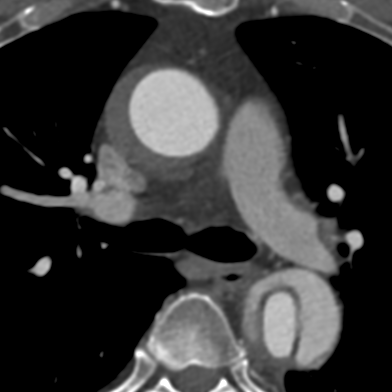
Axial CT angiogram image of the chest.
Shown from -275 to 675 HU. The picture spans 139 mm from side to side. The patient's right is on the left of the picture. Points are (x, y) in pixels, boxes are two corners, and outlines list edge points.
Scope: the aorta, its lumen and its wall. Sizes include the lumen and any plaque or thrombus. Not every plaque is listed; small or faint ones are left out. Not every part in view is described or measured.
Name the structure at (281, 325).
True lumen of the descending aorta.
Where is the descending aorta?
(243, 269)-(338, 366).
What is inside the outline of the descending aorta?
True lumen: (281, 325), on the right posterior side. False lumen: outline (288, 269) (311, 270) (319, 276) (327, 284) (338, 307) (338, 329) (334, 341) (310, 366) (300, 366) (296, 362) (300, 348) (300, 298) (292, 286) (279, 285) (266, 290) (259, 297) (253, 322) (245, 312) (250, 288) (256, 282), on the left anterior side, near 330 HU. Non-calcified plaque or thrombus: (258, 345), along the right posterior wall.
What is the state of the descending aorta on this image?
Dissection, with two lumens.
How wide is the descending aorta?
36 x 34 mm.